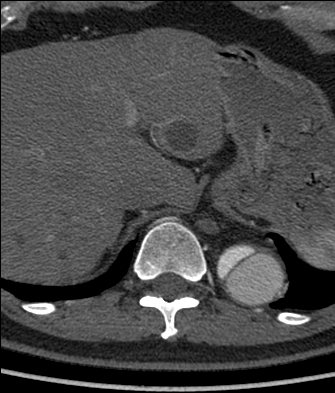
Transverse CT angiography image through the aorta.
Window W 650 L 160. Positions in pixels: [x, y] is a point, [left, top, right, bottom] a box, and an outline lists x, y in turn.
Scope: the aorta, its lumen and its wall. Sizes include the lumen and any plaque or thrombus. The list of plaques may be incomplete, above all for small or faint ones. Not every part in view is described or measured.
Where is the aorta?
Outline [238, 245, 248, 245, 256, 252, 267, 254, 274, 259, 283, 275, 279, 294, 274, 295, 266, 302, 258, 304, 244, 303, 231, 295, 227, 290, 225, 280, 217, 274, 217, 263, 220, 256, 227, 249].
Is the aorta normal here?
Dissected, with a true and a false lumen.
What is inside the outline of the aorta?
True lumen: outline [238, 245, 250, 246, 254, 250, 252, 256, 246, 260, 241, 258, 236, 263, 236, 269, 231, 274, 227, 275, 224, 273, 224, 277, 220, 278, 217, 274, 217, 263, 220, 256, 227, 249], on the right anterior side, near 290 HU. False lumen: outline [257, 253, 267, 254, 274, 259, 283, 275, 282, 286, 279, 289, 279, 294, 275, 294, 266, 302, 248, 304, 231, 295, 227, 290, 226, 278, 241, 263], on the left posterior side, about 190 HU.